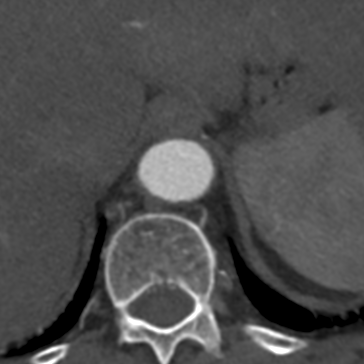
Axial CT angiogram image of the aorta.
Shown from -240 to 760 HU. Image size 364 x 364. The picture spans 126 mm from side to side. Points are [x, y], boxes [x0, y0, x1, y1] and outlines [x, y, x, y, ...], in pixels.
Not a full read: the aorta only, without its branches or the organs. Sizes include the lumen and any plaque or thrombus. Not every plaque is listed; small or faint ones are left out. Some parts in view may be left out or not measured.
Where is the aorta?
Outline [169, 140, 195, 142, 210, 159, 210, 181, 196, 197, 179, 201, 163, 199, 151, 193, 140, 179, 143, 156, 153, 146].
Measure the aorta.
25 x 21 mm.
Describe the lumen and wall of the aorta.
Contrast-filled lumen: about 470 HU.
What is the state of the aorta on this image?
Single lumen, without aneurysm or stenosis.